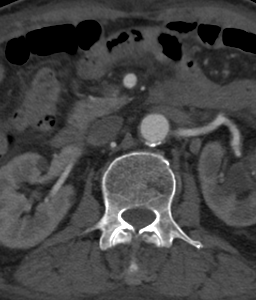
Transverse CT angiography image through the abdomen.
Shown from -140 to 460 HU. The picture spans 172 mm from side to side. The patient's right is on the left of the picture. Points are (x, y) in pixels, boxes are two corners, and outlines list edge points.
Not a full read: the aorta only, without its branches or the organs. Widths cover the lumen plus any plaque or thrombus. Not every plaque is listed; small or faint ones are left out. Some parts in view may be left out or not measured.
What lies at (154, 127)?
Contrast-filled lumen of the abdominal aorta.
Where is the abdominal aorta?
Outline (150, 114) (160, 114) (167, 120) (169, 134) (167, 139) (160, 145) (145, 145) (137, 134) (139, 123).
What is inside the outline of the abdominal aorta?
Contrast-filled lumen: outline (150, 114) (162, 115) (167, 120) (168, 124) (168, 130) (164, 138) (155, 143) (148, 142) (149, 141) (142, 135) (140, 127) (142, 120). Non-calcified wall material: (141, 138), on the right side. Calcified plaque: (153, 144), on the posterior side.
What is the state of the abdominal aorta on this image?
Single lumen, without aneurysm or stenosis.
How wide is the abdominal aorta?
Diameter about 22 mm.